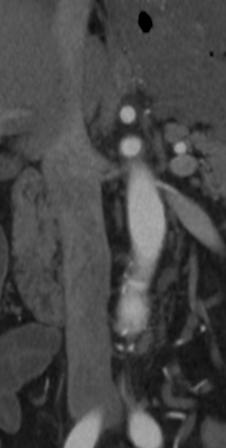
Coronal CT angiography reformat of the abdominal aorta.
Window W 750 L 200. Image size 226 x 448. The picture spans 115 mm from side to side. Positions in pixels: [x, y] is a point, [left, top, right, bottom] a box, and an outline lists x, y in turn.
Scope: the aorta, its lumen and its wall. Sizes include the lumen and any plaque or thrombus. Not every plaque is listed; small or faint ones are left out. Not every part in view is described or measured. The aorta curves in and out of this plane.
Findings:
Abdominal aorta [129, 170, 163, 267]: single lumen, without aneurysm or stenosis, greatest width here about 17 mm.
Abdominal aorta [121, 280, 145, 324]: single lumen, without aneurysm or stenosis, only partly in this plane.
Summary:
No aneurysm, dissection or stenosis here.